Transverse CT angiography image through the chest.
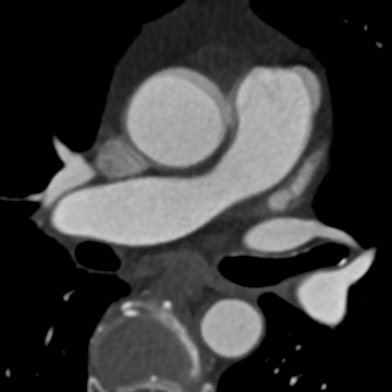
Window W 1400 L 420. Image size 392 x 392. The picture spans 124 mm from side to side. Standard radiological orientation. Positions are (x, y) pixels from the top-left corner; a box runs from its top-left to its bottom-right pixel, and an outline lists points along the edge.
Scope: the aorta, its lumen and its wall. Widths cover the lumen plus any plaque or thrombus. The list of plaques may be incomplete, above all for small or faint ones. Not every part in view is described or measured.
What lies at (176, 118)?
Patent lumen of the ascending aorta.
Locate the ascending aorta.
(122, 67)-(229, 167).
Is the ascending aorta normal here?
Single lumen, without aneurysm or stenosis.
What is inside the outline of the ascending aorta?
Patent lumen: near 650 HU.
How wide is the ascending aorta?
About 33 mm across.
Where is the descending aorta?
(201, 299)-(263, 357).
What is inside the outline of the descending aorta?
Patent lumen: near 630 HU.
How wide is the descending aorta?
20 x 19 mm.
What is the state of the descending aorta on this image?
No aneurysm, dissection or stenosis.